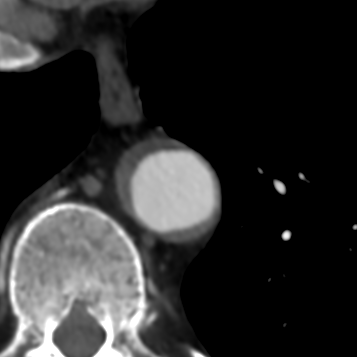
CT angiogram of the chest, axial slice.
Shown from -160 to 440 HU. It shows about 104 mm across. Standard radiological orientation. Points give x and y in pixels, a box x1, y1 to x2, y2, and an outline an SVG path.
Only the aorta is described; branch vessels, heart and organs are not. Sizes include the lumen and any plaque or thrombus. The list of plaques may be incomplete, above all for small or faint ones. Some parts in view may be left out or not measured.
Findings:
Descending aorta x1=118 y1=139 x2=218 y2=242: not aneurysmal, dissected or narrowed, short axis about 25 mm (oblique cut). Patent lumen: (x=165, y=192). Non-calcified wall material: outline M153 139H166L180 148L155 152L137 166L131 179L133 208L129 209L118 189L120 168L137 146Z, along the right anterior wall; outline M207 219L210 224L199 235L183 242H169L155 235L156 231L185 229Z, along the posterior wall.
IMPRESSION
No aneurysm, dissection or stenosis here. Atherosclerosis, with non-calcified plaque or thrombus.